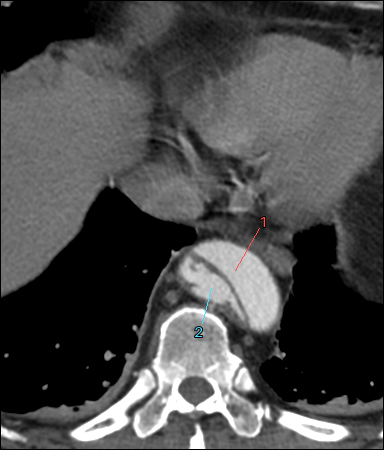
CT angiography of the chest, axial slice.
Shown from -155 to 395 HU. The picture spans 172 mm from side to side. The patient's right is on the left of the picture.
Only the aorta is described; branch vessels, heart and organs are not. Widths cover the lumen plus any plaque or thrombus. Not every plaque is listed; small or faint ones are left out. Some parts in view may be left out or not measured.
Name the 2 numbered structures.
1. False lumen of the descending thoracic aorta.
2. True lumen of the descending thoracic aorta.
Dissection of the descending thoracic aorta.